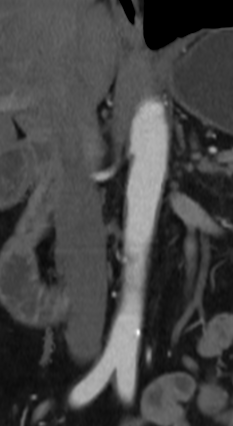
CT angiogram of the abdomen, coronal view.
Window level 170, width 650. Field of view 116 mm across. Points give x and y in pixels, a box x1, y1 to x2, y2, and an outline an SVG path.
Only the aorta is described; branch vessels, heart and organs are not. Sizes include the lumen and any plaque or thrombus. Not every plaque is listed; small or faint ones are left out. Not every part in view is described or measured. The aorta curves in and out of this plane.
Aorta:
Abdominal aorta outline M145 100L162 107L168 161L160 185L159 215L136 290L140 333L135 371H92L106 351L130 291L127 275L122 273L128 144L132 112Z: no aneurysm, dissection or stenosis, up to about 19 mm wide on this picture. Non-calcified plaque or thrombus: (x=125, y=213), near 50 HU. Wall calcification: (x=137, y=332).
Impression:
No aneurysm, dissection or stenosis here. Atherosclerosis, with calcified and non-calcified wall material.